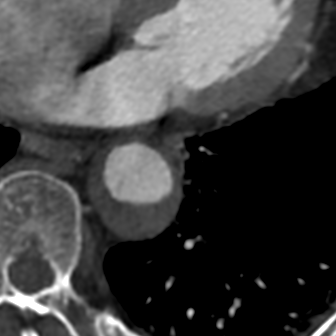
Axial CT angiography image of the chest.
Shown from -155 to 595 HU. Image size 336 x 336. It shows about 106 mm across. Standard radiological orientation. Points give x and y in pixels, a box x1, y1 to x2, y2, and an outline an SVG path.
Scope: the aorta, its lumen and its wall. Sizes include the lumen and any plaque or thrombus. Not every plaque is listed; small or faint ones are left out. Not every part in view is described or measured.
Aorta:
Descending aorta x1=96 y1=143 x2=178 y2=229: dissected, with a true and a false lumen, measuring 28 by 26 mm. True lumen: outline M127 143H143L165 163L171 185L158 200H125L114 195L107 185L111 150Z, along the anterior wall. False lumen: (x=134, y=215), along the posterior wall, near 40 HU.
Summary:
Dissection of the descending aorta.